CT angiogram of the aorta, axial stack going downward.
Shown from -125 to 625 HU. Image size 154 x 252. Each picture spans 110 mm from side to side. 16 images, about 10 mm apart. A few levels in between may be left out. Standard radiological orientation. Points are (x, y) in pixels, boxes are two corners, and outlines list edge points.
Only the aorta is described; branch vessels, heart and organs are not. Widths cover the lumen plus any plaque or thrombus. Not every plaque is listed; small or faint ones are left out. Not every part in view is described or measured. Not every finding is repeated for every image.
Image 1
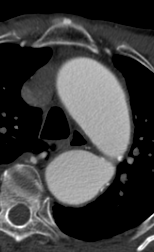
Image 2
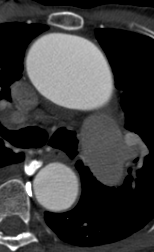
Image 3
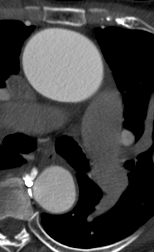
Image 1. Aortic arch (46, 58)-(130, 204): partly aneurysmal, seen along its length, about 41 mm in width. Calcified plaque: (119, 157).
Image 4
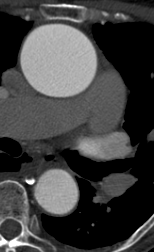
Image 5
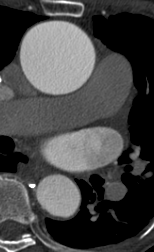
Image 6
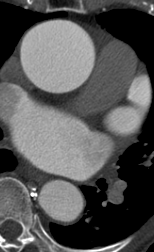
Image 6. Ascending aorta (20, 20)-(94, 93): aneurysmal, 54 x 53 mm. Descending aorta (38, 180)-(83, 221): mild dilatation, 33 x 28 mm.
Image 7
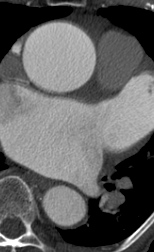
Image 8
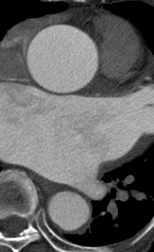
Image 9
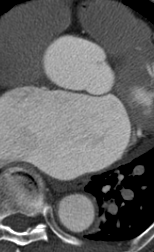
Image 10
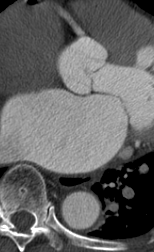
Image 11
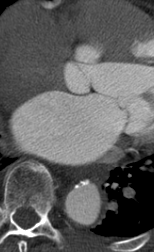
Image 8. Proximal ascending aorta (27, 25)-(97, 93): aneurysmal dilatation, about 50 mm across. Descending aorta (48, 191)-(89, 230): not aneurysmal, dissected or narrowed, about 29 mm across.
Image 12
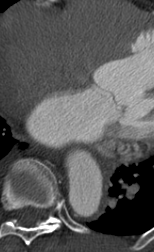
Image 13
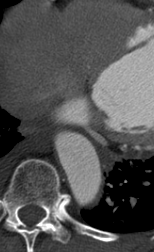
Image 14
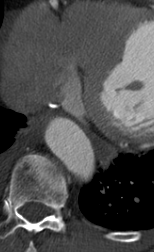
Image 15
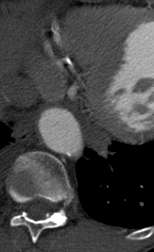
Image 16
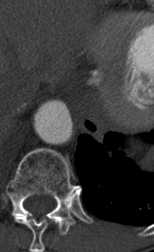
Image 16. Aorta (34, 100)-(72, 143): not aneurysmal, dissected or narrowed, about 29 mm across.
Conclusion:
Aneurysm of the ascending aorta and aortic arch, seen from images 1 to 8, widest on image 6 (short axis about 53 mm). Mild dilatation of the descending aorta, seen from images 2 to 6. Aortic wall calcification.